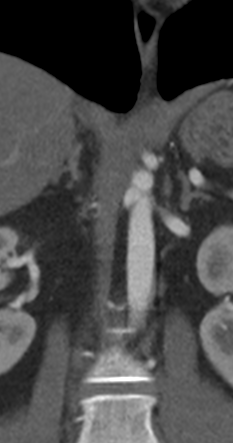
CT angiography of the abdomen, coronal view.
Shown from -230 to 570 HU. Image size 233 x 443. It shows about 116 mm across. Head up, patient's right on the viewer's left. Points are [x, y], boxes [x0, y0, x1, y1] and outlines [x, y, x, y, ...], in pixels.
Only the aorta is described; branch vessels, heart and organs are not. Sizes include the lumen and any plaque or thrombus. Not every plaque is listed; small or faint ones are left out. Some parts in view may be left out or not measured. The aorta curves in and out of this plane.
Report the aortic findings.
Abdominal aorta outline [136, 173, 150, 175, 150, 187, 145, 190, 144, 194, 149, 198, 149, 221, 153, 240, 152, 276, 145, 298, 145, 307, 142, 309, 134, 309, 129, 299, 129, 237, 135, 205, 129, 202, 126, 193, 134, 187, 133, 180]: unremarkable, cut off-center by this plane.